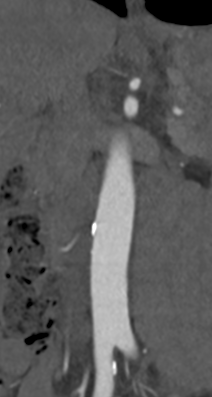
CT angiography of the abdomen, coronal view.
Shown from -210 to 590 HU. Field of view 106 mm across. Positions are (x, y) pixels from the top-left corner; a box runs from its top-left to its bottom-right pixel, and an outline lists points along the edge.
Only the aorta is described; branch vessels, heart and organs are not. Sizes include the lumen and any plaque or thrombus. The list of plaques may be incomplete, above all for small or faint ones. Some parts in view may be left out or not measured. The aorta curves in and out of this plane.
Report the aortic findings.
Abdominal aorta (90, 143)-(135, 348): single lumen, without aneurysm or stenosis, greatest width here about 18 mm. Calcified plaque: (94, 226).